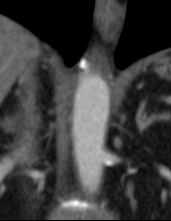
CT angiography of the abdomen, coronal view.
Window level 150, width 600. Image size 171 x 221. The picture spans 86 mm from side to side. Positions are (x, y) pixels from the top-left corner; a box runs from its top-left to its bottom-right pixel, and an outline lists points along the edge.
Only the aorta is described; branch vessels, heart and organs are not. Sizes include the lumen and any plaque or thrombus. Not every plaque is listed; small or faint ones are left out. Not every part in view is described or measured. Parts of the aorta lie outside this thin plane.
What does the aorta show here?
Aorta from the diaphragm to the abdominal part: outline (80, 61) (87, 61) (92, 71) (103, 74) (99, 78) (104, 81) (108, 92) (107, 117) (100, 147) (103, 158) (112, 160) (104, 160) (100, 164) (98, 179) (94, 186) (86, 186) (82, 180) (74, 145) (74, 102) (81, 74) (84, 72)
- finding: not aneurysmal, dissected or narrowed
- size: greatest width here about 17 mm
- wall calcification: (82, 64)